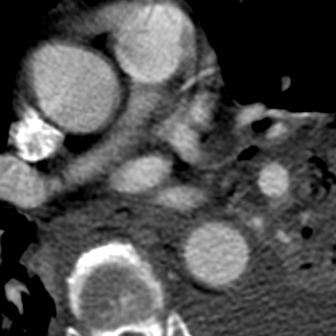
Axial CT angiography image of the chest.
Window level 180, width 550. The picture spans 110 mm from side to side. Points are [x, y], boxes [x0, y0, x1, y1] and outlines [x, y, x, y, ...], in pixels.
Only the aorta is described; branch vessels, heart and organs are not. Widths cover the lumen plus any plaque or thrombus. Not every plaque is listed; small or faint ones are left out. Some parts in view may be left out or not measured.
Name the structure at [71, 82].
Patent lumen of the ascending aorta.
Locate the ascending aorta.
[33, 46, 114, 127].
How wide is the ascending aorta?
Short axis about 25 mm (oblique cut).
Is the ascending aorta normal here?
Single lumen, without aneurysm or stenosis.
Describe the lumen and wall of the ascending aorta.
Patent lumen: about 260 HU.
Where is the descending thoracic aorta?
[184, 224, 247, 284].
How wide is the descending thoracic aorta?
About 20 mm across.
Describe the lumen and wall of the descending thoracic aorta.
Patent lumen: near 260 HU.
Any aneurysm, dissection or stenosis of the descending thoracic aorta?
No aneurysm, dissection or stenosis.